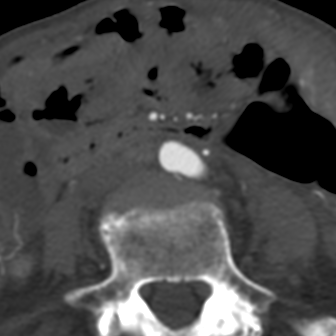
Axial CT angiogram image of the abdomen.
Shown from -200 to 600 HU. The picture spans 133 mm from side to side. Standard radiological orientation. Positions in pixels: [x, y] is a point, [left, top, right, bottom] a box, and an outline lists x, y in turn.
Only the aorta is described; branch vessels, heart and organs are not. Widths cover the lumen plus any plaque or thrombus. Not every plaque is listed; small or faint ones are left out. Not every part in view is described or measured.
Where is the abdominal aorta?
Outline [166, 144, 185, 147, 200, 161, 200, 170, 195, 175, 188, 175, 180, 170, 166, 168, 161, 162, 161, 150].
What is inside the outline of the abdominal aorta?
Patent lumen: near 480 HU.
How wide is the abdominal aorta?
At or near the bifurcation, short axis about 11 mm.
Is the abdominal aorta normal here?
Without aneurysm or stenosis.